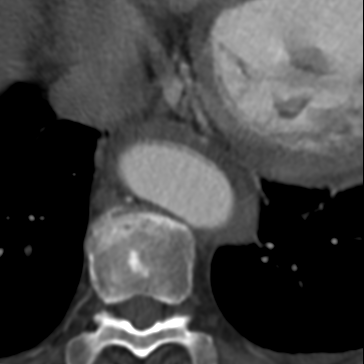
CT angiogram of the chest, axial slice.
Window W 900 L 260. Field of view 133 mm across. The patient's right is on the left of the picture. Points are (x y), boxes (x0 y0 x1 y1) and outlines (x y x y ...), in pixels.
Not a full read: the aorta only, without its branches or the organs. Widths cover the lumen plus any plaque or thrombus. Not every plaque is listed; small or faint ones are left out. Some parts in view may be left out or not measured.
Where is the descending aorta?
(110 130 257 240).
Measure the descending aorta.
Seen along its length, about 29 mm in width.
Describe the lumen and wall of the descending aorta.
Contrast-filled lumen: outline (145 143 172 144 178 150 186 147 215 165 230 185 231 192 230 214 220 226 193 226 169 209 132 191 121 174 121 156 136 144), near 360 HU. Non-calcified plaque or thrombus: (243 212), about 70 HU.
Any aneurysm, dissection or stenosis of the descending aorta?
No aneurysm, dissection or stenosis.